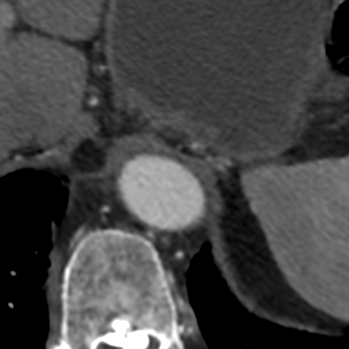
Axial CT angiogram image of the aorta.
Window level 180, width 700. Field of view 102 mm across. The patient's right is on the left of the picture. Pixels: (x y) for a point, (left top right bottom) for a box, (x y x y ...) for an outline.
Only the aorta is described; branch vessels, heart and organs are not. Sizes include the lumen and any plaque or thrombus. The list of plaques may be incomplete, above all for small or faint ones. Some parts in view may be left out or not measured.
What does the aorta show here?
[{"segment": "aorta", "location": "outline (140 156 173 161 196 179 201 189 201 212 194 219 182 226 161 229 128 205 121 191 121 175)", "finding": "not aneurysmal, dissected or narrowed", "size": "about 19 mm wide, cut at a slant"}]